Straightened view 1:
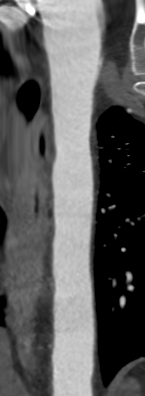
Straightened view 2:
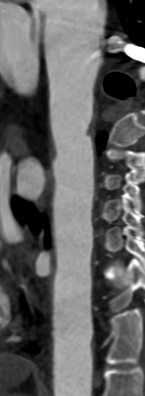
CT angiogram: the aorta straightened along its center line, two perpendicular views.
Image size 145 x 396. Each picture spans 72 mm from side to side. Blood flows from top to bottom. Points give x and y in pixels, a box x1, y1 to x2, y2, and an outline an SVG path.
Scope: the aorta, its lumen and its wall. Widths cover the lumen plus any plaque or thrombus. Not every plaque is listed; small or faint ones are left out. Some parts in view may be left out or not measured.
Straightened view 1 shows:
Aorta from the ascending part to the descending thoracic part: x1=34 y1=0 x2=102 y2=395
- finding: no aneurysm, dissection or stenosis
- size: up to about 28 mm wide on this picture
- non-calcified wall material: (x=92, y=139), near -10 HU
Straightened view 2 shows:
Aorta from the ascending part to the descending thoracic part: outline M28 0L105 2L103 44L99 47L102 60L92 91L98 107L93 133L94 187L90 216L93 241L89 262L90 340L93 345L90 395H54L53 282L57 263L52 166L56 149L50 121V86L43 28Z
- finding: not aneurysmal, dissected or narrowed
- size: greatest width here about 30 mm
- non-calcified wall material: (x=91, y=129)
Impression:
No aneurysm, dissection or stenosis here. Atherosclerosis, with non-calcified plaque or thrombus.